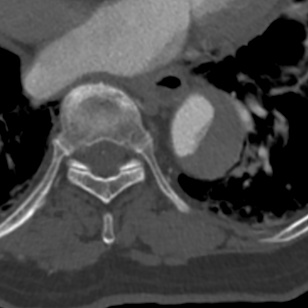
Transverse CT angiography image through the chest.
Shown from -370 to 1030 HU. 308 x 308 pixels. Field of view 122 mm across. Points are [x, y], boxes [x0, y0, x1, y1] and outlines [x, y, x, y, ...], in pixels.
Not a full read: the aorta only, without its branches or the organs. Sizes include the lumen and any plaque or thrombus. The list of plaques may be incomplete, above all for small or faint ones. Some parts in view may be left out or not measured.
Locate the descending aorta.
[171, 89, 239, 175].
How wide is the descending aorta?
Measuring 35 by 27 mm.
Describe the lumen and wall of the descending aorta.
True lumen: [192, 121], on the right anterior side. False lumen: outline [203, 89, 216, 90, 232, 101, 239, 130, 239, 138, 229, 161, 220, 172, 210, 175, 189, 172, 179, 162, 179, 158, 196, 152, 215, 116, 213, 101, 201, 93], along the left posterior wall, near 100 HU.
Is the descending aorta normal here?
Dissection, with two lumens.